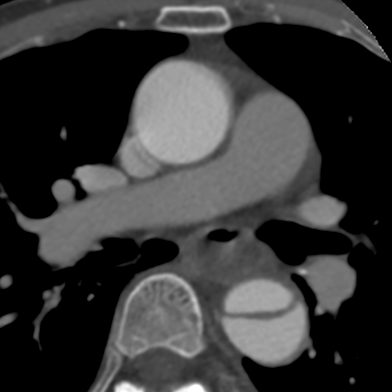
Transverse CT angiogram image through the chest.
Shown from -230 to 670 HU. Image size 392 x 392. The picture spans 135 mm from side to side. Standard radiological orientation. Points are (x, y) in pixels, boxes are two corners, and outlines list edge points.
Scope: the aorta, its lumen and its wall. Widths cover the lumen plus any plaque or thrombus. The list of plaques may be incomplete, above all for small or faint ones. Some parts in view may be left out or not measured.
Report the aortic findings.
Ascending aorta: (136, 63)-(228, 163)
- finding: single lumen, without aneurysm or stenosis
- size: diameter about 34 mm
Descending thoracic aorta: (225, 280)-(304, 361)
- finding: dissected, with a true and a false lumen
- size: diameter about 28 mm
- true lumen: outline (251, 280) (278, 282) (292, 294) (292, 298) (284, 308) (276, 310) (229, 312) (225, 308) (229, 294) (239, 284), on the anterior side, about 350 HU
- false lumen: (270, 339), on the posterior side, about 330 HU
The ascending aorta is spared here and on the rest of the scan: Stanford type B.